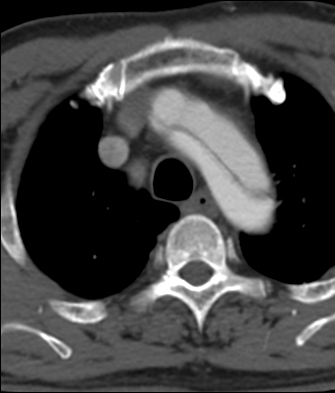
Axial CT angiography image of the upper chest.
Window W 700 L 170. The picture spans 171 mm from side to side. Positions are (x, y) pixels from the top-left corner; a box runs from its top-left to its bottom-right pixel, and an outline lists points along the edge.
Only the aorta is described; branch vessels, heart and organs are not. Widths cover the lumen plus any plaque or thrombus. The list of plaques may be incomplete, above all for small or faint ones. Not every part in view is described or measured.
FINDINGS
Aortic arch outline (178, 96) (195, 98) (204, 102) (213, 111) (230, 121) (258, 154) (262, 168) (269, 180) (268, 194) (273, 201) (269, 222) (262, 230) (245, 231) (233, 224) (217, 204) (195, 162) (175, 148) (162, 133) (164, 122) (169, 117) (170, 110): dissection, with two lumens, seen along its length, about 30 mm in width. True lumen: (229, 147). False lumen: outline (167, 122) (181, 124) (186, 130) (194, 132) (215, 160) (231, 176) (256, 193) (258, 198) (265, 195) (273, 201) (269, 222) (262, 230) (245, 231) (238, 228) (224, 215) (195, 162) (175, 148) (162, 133), near 350 HU.
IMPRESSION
Dissection of the aortic arch.